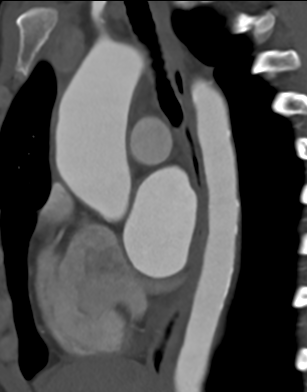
CT angiogram, oblique sagittal view along the aortic arch.
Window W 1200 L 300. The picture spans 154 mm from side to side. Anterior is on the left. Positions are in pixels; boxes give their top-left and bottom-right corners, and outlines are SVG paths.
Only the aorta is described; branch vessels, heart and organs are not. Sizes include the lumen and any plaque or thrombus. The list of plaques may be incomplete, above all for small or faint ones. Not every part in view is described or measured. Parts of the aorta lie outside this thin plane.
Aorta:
Ascending aorta x1=57 y1=37 x2=140 y2=193: single lumen, without aneurysm or stenosis, up to about 34 mm wide on this picture.
Aorta from the descending thoracic part to the diaphragm outline M201 81L220 98L231 130L228 143L238 226L233 235L228 294L197 391H179L176 375L211 233L207 207L211 193L198 110L189 97L190 88Z: not aneurysmal, dissected or narrowed, up to about 15 mm wide on this picture. Wall calcification: (x=227, y=133); (x=227, y=284).
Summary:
No aneurysm, dissection or stenosis here. Atherosclerosis, with aortic wall calcification.